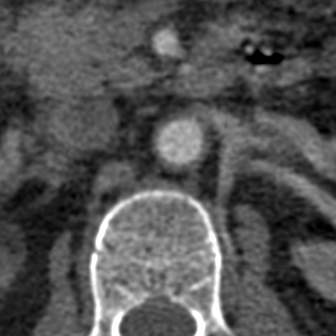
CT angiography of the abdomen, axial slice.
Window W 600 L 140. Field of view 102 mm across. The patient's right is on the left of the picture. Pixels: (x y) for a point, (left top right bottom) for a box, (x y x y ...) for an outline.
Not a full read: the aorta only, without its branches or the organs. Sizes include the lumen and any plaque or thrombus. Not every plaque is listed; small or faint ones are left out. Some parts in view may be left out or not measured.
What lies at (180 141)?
Lumen of the abdominal aorta.
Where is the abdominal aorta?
(159 120 202 163).
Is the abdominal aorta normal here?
Not aneurysmal, dissected or narrowed.
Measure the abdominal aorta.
Diameter about 14 mm.
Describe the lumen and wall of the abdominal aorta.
Lumen: near 220 HU.